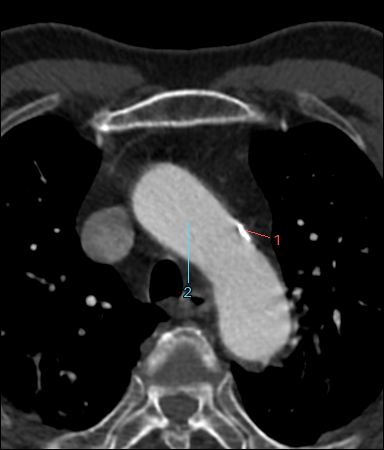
Axial CT angiogram image of the upper chest.
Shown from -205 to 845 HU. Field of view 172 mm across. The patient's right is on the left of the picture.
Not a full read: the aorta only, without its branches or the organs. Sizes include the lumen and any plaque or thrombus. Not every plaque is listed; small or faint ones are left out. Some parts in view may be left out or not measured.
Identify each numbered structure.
1. Wall calcification in the aortic arch.
2. Patent lumen of the aortic arch.
No aneurysm, dissection or stenosis here. Atherosclerosis, with aortic wall calcification.